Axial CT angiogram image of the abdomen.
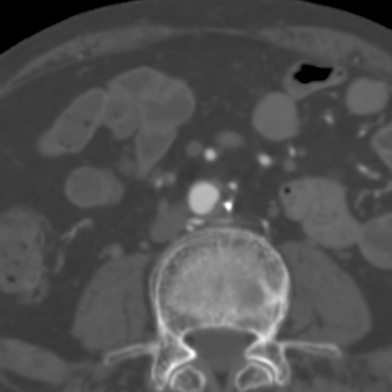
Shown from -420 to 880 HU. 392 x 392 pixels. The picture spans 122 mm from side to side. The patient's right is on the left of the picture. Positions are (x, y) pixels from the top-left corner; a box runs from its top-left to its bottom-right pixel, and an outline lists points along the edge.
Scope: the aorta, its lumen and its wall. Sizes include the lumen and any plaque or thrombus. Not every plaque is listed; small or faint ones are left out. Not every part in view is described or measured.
Findings:
Abdominal aorta (188, 182)-(230, 218): wall thickening from plaque or thrombus, without a tight stenosis, measuring 14 by 12 mm. Patent lumen: outline (200, 182) (208, 182) (218, 190) (218, 200) (206, 214) (196, 214) (188, 204) (190, 190), taking 60% of the vessel's area. Non-calcified plaque or thrombus: (215, 213), on the posterior side; (223, 188), on the left anterior side. Wall calcification: (228, 205), along the left wall.
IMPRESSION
Wall thickening (plaque or thrombus) of the abdominal aorta. Calcified plaque.